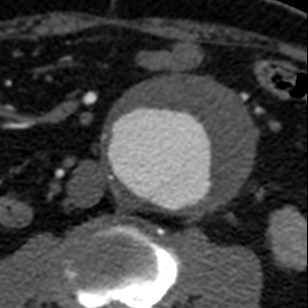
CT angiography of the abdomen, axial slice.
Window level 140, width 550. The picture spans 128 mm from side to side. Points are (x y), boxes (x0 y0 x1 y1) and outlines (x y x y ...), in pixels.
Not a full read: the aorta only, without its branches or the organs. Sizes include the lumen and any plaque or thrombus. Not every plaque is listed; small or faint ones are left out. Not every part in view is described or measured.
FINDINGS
Abdominal aorta outline (170 75 188 75 196 80 220 83 244 96 251 108 254 120 251 178 236 198 212 211 183 212 160 204 151 209 130 209 114 198 110 175 104 167 102 148 110 138 105 128 105 116 109 109 135 83 146 78): aneurysm, measuring 66 by 58 mm. Contrast-filled lumen: (160 154), on the right posterior side. Non-calcified wall material: outline (117 180 130 194 143 197 149 202 151 209 130 209 127 203 119 203 114 198 116 189 110 186 112 181), on the right posterior side; outline (170 75 220 83 244 96 251 108 251 178 236 198 212 211 185 210 201 199 210 186 212 135 204 122 185 111 153 106 119 114 111 127 105 128 107 112 135 83), along the left anterior wall.
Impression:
Aneurysm of the abdominal aorta. Non-calcified plaque or thrombus.